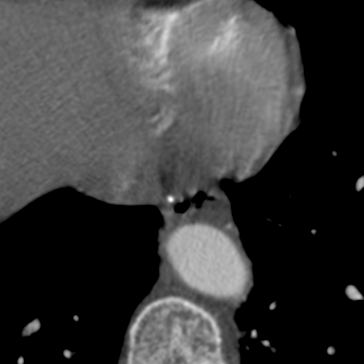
Axial CT angiogram image of the aorta.
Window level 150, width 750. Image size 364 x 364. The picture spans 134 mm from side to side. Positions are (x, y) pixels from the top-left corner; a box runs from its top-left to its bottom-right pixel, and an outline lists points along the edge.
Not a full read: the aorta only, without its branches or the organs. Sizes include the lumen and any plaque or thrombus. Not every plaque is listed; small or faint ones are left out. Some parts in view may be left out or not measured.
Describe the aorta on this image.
[{"segment": "aorta", "location": "(170, 227)-(243, 293)", "finding": "single lumen, without aneurysm or stenosis", "size": "short axis about 21 mm (oblique cut)"}]